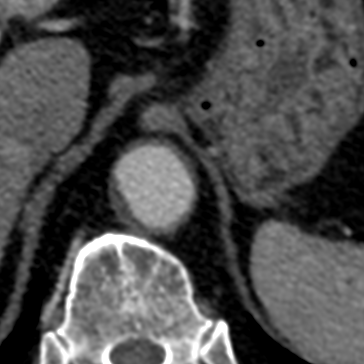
CT angiogram of the aorta, axial slice.
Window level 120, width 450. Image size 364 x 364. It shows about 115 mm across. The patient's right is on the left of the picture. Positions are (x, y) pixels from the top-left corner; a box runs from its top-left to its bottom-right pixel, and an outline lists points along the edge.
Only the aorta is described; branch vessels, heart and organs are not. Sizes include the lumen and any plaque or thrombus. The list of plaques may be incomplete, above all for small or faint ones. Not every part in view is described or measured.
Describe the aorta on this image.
Aorta outline (141, 146) (169, 148) (189, 166) (195, 180) (195, 197) (189, 212) (176, 225) (160, 232) (144, 232) (128, 225) (115, 212) (109, 197) (109, 180) (115, 166) (128, 152): not aneurysmal, dissected or narrowed, about 27 mm across. Non-calcified wall material: (120, 205), along the right posterior wall.